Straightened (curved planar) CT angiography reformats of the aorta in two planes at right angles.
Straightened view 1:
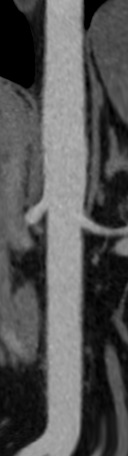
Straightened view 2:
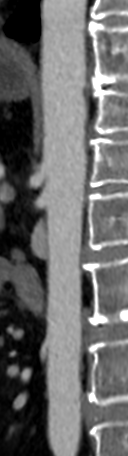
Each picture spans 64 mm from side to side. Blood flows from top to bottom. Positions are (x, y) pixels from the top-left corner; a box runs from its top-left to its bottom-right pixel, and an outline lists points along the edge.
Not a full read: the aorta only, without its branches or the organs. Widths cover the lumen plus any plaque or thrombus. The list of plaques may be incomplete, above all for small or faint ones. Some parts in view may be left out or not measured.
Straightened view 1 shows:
Aorta from the descending thoracic part to the abdominal part outline (46, 0) (82, 0) (81, 66) (87, 154) (83, 225) (80, 229) (80, 424) (76, 444) (69, 455) (58, 455) (48, 441) (40, 438) (48, 422) (48, 213) (45, 211) (41, 157): no aneurysm, dissection or stenosis, greatest width here about 22 mm.
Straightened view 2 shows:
Aorta from the descending thoracic part to the abdominal part outline (43, 0) (86, 0) (86, 84) (83, 90) (89, 91) (89, 99) (84, 129) (87, 162) (79, 252) (82, 264) (78, 370) (81, 416) (75, 455) (55, 454) (48, 432) (50, 400) (45, 340) (50, 248) (40, 172) (44, 133) (41, 101): no aneurysm, dissection or stenosis, greatest width here about 22 mm.
IMPRESSION
No aneurysm, dissection or stenosis here.